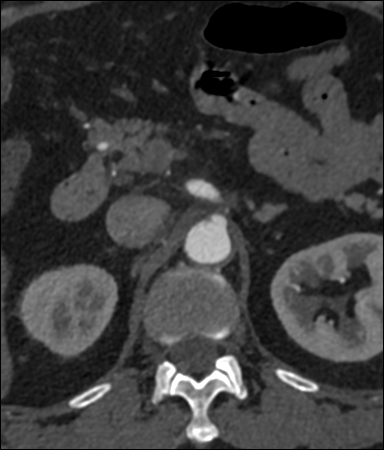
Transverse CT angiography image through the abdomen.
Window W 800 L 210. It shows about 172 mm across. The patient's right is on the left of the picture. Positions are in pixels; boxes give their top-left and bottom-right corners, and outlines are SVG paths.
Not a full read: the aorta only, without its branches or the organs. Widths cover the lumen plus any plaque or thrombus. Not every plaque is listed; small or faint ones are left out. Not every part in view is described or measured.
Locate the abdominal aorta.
x1=186 y1=216 x2=230 y2=263.
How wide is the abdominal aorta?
About 21 mm across.
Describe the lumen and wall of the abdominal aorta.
Lumen: about 380 HU.
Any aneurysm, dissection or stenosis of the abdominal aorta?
No aneurysm, dissection or stenosis.